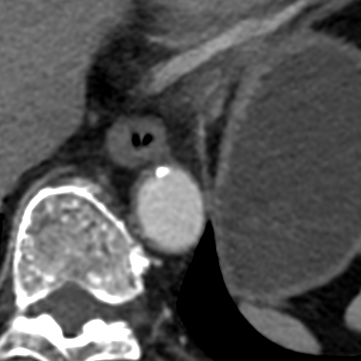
CT angiography of the aorta, axial slice.
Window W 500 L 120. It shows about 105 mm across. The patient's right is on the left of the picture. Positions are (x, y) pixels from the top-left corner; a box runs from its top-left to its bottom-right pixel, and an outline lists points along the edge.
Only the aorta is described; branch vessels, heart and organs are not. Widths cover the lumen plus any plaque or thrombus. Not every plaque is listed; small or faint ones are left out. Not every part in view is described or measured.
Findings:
Aorta (133, 166)-(208, 250): single lumen, without aneurysm or stenosis, 25 x 21 mm. Lumen: (168, 213). Wall calcification: (161, 171), on the anterior side.
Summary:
No aneurysm, dissection or stenosis here. Atherosclerosis, with calcified plaque.